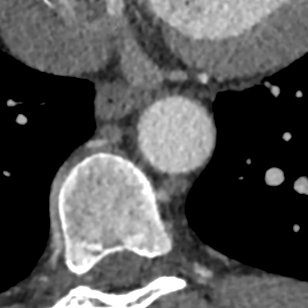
Transverse CT image through the chest.
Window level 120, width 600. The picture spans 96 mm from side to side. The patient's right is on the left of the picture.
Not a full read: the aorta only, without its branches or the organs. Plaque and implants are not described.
Aortic parts shown: descending aorta.
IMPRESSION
This is an arterial-phase CT angiogram. The aortic blood measures about 260 HU. Normal aorta.